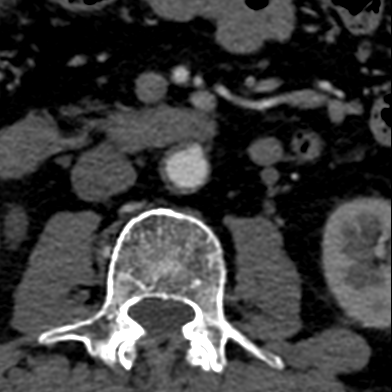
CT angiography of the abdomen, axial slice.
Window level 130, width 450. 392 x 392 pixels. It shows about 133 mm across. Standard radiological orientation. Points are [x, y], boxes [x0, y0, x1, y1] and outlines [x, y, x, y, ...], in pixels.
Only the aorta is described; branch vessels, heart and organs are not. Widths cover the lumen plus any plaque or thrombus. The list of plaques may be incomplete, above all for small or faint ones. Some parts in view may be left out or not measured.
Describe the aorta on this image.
Abdominal aorta outline [176, 146, 185, 146, 204, 161, 202, 188, 197, 193, 178, 193, 170, 189, 158, 173, 160, 160]: not aneurysmal, dissected or narrowed, measuring 17 by 15 mm. Contrast-filled lumen: outline [180, 152, 197, 154, 204, 161, 204, 174, 199, 183, 180, 185, 169, 176, 167, 163]. Non-calcified plaque or thrombus: outline [176, 146, 180, 146, 181, 151, 166, 163, 168, 176, 180, 186, 201, 184, 199, 191, 178, 193, 162, 181, 158, 164], on the right posterior side.